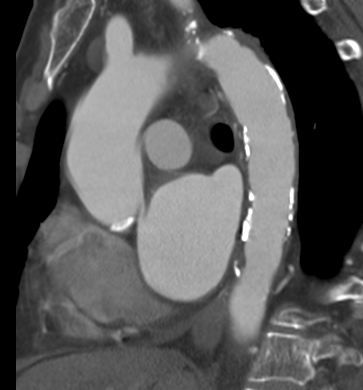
CT angiogram, oblique sagittal view along the aortic arch.
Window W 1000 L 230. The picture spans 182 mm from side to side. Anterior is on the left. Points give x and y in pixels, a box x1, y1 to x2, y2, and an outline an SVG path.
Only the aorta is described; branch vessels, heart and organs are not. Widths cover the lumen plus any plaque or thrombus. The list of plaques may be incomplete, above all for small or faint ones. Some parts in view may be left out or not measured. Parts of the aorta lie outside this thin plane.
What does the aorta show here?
Ascending aorta x1=66 y1=43 x2=171 y2=202: borderline in width, below aneurysm size; no dissection or stenosis, up to about 37 mm wide on this picture.
Aorta from the arch to the descending thoracic part outline M185 27H196L204 40L215 31H231L267 61L295 130L289 236L257 333L247 339L232 329L229 310L238 281L234 261L245 260L242 227L252 206L242 125L215 71L196 60L186 41L194 37Z: single lumen, without aneurysm or stenosis, greatest width here about 28 mm. Wall calcification: (x=192, y=27); (x=200, y=54); (x=245, y=234); (x=247, y=149); (x=272, y=72); (x=290, y=217).